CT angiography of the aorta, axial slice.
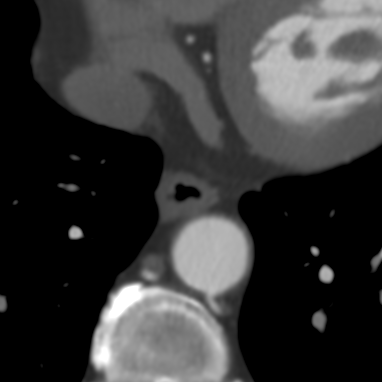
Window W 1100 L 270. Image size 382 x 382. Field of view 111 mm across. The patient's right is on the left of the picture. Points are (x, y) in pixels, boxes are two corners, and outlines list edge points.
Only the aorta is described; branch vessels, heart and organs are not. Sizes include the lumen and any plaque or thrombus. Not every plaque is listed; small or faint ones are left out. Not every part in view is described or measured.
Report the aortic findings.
Aorta: (172, 215)-(249, 296)
- finding: no aneurysm, dissection or stenosis
- size: diameter about 23 mm
- lumen: about 500 HU